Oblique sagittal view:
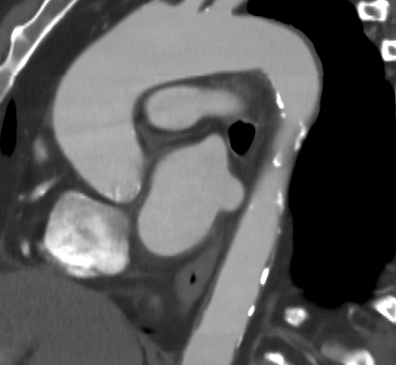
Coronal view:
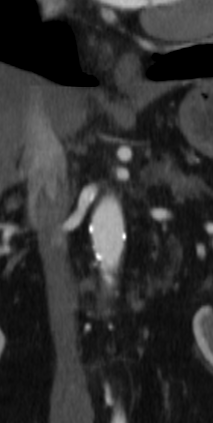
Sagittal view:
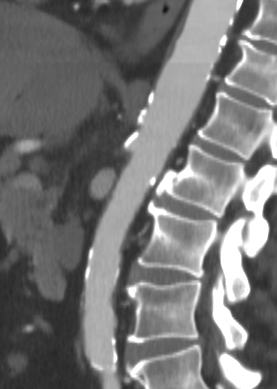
CT of the aorta, lengthwise reformats of the chest and abdomen.
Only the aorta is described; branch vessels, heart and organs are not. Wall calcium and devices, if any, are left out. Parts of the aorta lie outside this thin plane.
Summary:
Contrast-enhanced, arterial phase. The aortic blood measures about 350 HU. No aneurysm or dissection; normal aorta or age-related change in a patient over 70.